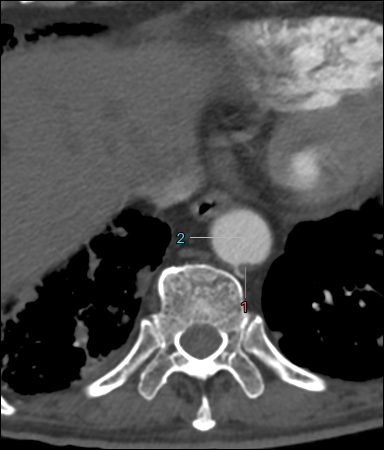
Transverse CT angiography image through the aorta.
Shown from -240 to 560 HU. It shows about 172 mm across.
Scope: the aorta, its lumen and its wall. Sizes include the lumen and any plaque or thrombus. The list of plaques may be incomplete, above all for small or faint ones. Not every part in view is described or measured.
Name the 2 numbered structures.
1. Non-calcified wall material in the aorta.
2. Patent lumen of the aorta.
No aneurysm, dissection or stenosis here. Non-calcified plaque or thrombus.